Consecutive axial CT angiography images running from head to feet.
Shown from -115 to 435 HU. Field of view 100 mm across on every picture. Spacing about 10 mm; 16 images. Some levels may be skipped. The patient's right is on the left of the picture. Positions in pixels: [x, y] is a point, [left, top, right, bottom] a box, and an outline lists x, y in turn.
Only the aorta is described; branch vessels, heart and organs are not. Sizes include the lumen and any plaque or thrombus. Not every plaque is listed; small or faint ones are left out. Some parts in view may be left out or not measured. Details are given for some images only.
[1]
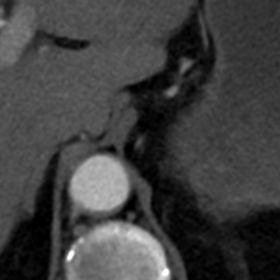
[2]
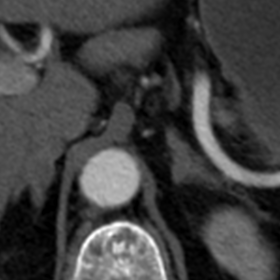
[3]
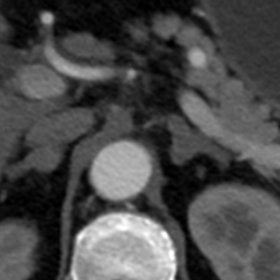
Image 2. Aorta [82, 149, 137, 205]: not aneurysmal, dissected or narrowed, about 20 mm across.
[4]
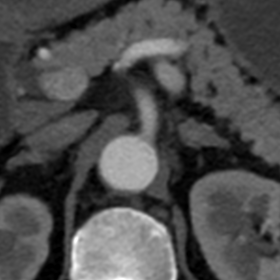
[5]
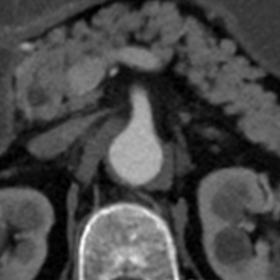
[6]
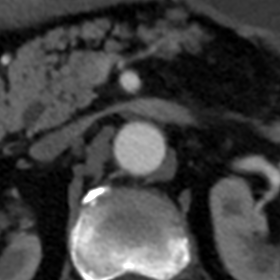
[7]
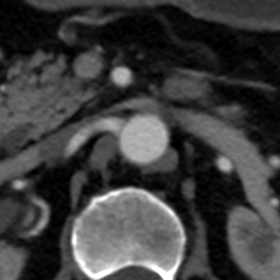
Image 4. Abdominal aorta [101, 136, 156, 190]: single lumen, without aneurysm or stenosis, 21 x 20 mm.
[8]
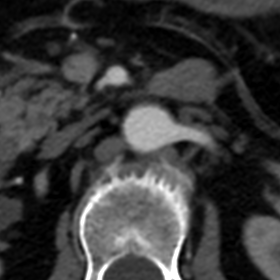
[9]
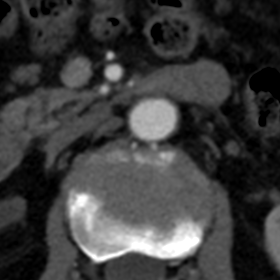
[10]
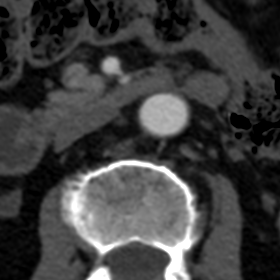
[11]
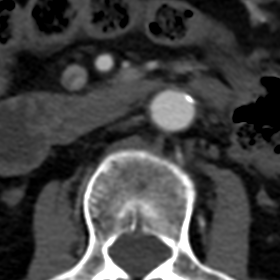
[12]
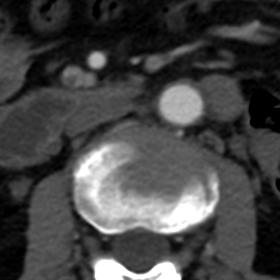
Image 9. Abdominal aorta [131, 99, 175, 139]: single lumen, without aneurysm or stenosis, measuring 17 by 14 mm.
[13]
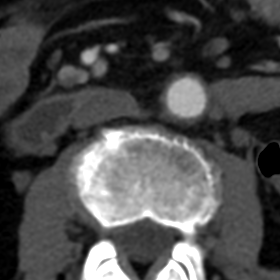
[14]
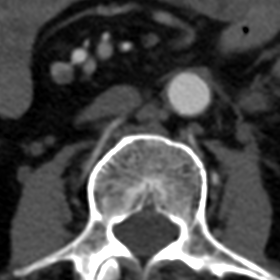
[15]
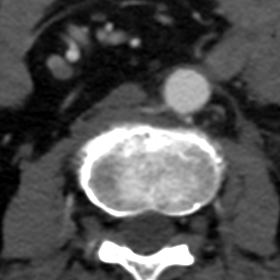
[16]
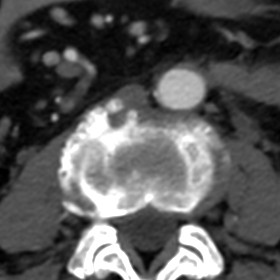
Image 13. Abdominal aorta [168, 78, 205, 116]: no aneurysm, dissection or stenosis, measuring 14 by 14 mm.
Impression:
No aneurysm, dissection or stenosis on these images. Atherosclerosis, with calcified plaque.